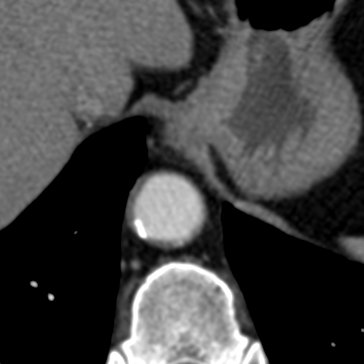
Axial CT angiogram image of the chest.
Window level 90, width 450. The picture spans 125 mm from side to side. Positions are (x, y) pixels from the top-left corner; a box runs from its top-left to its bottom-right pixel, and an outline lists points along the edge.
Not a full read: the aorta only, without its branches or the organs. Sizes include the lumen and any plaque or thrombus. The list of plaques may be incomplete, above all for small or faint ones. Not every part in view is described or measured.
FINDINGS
Descending aorta outline (155, 176) (181, 178) (199, 198) (201, 220) (182, 242) (142, 238) (133, 227) (135, 202) (145, 184): single lumen, without aneurysm or stenosis, about 23 mm across. Patent lumen: near 200 HU. Wall calcification: (142, 233), on the right posterior side.
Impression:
No aneurysm, dissection or stenosis here. Aortic wall calcification.